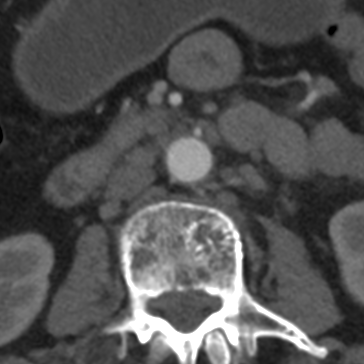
Axial CT angiogram image of the abdomen.
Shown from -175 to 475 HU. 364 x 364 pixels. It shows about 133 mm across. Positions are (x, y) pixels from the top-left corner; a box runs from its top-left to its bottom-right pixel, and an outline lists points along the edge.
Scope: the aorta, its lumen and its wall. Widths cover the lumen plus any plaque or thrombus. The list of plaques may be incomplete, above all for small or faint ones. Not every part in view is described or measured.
Aorta:
Abdominal aorta outline (180, 138) (200, 140) (215, 159) (215, 170) (203, 185) (180, 185) (166, 169) (166, 150): no aneurysm, dissection or stenosis, about 18 mm across. Non-calcified plaque or thrombus: (202, 182), on the left posterior side, near 50 HU.
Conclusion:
No aneurysm, dissection or stenosis here. Atherosclerosis, with non-calcified plaque or thrombus.